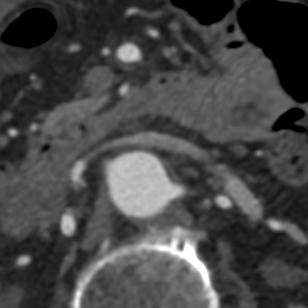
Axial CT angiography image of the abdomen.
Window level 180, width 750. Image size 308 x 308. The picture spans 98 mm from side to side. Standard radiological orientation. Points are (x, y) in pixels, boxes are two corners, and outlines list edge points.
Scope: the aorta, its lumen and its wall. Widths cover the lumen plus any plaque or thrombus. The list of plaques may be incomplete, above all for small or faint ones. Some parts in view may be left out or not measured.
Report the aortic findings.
Abdominal aorta outline (127, 152) (152, 154) (176, 186) (176, 195) (154, 215) (127, 215) (112, 200) (105, 164): no aneurysm, dissection or stenosis, measuring 23 by 20 mm. Contrast-filled lumen: about 350 HU.